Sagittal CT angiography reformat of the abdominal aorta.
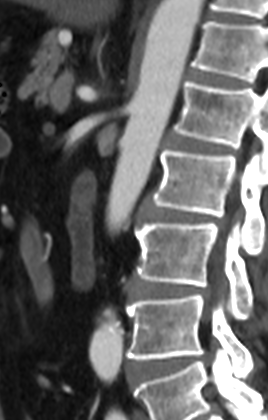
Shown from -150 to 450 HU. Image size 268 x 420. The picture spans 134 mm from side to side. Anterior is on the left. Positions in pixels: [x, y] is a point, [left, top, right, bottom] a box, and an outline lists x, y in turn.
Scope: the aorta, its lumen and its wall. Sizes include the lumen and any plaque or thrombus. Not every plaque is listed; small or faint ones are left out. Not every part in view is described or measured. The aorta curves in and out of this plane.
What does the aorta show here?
Aorta from the descending thoracic part to the abdominal part outline [167, 0, 201, 0, 175, 93, 157, 145, 153, 150, 143, 184, 120, 225, 113, 225, 109, 207, 117, 167, 124, 150, 121, 139, 125, 135, 132, 115, 128, 107, 141, 83, 141, 68, 151, 26, 157, 10]: single lumen, without aneurysm or stenosis, up to about 20 mm wide on this picture.
Abdominal aorta outline [112, 322, 119, 322, 117, 327, 120, 330, 121, 339, 119, 365, 116, 371, 98, 371, 92, 361, 92, 342, 96, 332]: not aneurysmal, dissected or narrowed, up to about 15 mm wide on this picture.